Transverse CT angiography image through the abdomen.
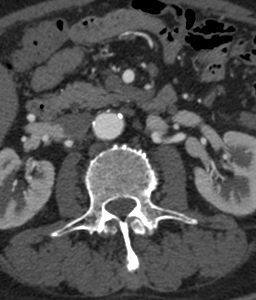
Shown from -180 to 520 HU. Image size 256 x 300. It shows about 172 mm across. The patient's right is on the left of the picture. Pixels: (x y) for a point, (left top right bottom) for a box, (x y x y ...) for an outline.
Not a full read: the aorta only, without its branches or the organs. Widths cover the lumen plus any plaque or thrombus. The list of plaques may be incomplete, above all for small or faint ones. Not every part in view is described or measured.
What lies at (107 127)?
Contrast-filled lumen of the abdominal aorta.
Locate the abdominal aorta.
(92 111 123 139).
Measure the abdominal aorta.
Measuring 22 by 19 mm.
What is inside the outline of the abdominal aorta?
Contrast-filled lumen: about 330 HU. Calcified plaque: (94 123), along the right wall; (120 115), along the left anterior wall.
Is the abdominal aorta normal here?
Not aneurysmal, dissected or narrowed.